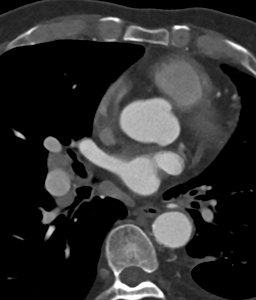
CT angiography of the chest, axial slice.
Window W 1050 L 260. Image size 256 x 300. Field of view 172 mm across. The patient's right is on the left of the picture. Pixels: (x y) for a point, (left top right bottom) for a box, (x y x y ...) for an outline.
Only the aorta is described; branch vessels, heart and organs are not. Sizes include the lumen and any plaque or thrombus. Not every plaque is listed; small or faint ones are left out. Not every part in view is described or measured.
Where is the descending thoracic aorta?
(152 212 192 246).
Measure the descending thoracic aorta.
28 x 24 mm.
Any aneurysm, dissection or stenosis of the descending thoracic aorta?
No aneurysm, dissection or stenosis.
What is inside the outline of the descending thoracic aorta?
Lumen: near 440 HU. Calcified plaque: (154 226), on the right side.